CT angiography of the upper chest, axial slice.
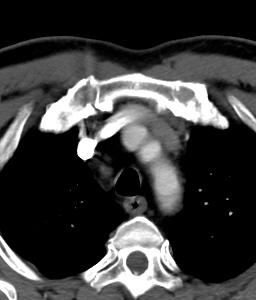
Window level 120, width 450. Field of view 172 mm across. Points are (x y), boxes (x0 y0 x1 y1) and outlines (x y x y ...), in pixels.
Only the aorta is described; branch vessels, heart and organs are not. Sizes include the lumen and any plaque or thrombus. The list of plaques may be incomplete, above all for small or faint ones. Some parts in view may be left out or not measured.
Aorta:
Aortic arch (153 160 177 206): no aneurysm, dissection or stenosis, cut off-center by this plane.
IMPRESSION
No aneurysm, dissection or stenosis here.